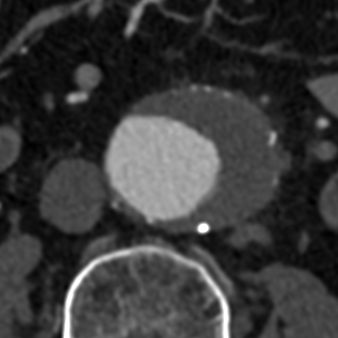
Axial CT angiogram image of the abdomen.
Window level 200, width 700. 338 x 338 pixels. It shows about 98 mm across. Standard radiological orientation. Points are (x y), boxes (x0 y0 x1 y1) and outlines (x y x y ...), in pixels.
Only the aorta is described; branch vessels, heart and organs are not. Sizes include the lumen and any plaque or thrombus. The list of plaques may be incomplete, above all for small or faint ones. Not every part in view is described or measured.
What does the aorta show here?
Abdominal aorta: (106 87 280 231)
- finding: aneurysmal dilatation
- size: short axis about 42 mm (oblique cut)
- patent lumen: outline (130 117 178 121 213 144 218 159 213 185 185 215 150 220 111 184 106 170 111 140), on the right side
- non-calcified wall material: (130 210), on the right posterior side; (244 156), on the left side
- wall calcification: (203 228), on the posterior side